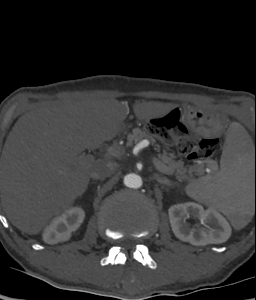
Axial CT angiogram image of the abdomen.
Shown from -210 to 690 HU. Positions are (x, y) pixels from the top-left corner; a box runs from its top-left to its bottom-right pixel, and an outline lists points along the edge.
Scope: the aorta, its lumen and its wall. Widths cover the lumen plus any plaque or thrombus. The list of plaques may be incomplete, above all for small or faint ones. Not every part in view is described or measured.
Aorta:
Abdominal aorta (124, 174)-(140, 187): no aneurysm, dissection or stenosis. Contrast-filled lumen: near 400 HU.
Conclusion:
No aneurysm, dissection or stenosis here.